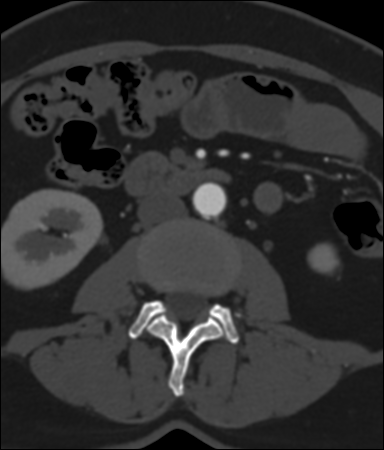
Axial CT angiography image of the abdomen.
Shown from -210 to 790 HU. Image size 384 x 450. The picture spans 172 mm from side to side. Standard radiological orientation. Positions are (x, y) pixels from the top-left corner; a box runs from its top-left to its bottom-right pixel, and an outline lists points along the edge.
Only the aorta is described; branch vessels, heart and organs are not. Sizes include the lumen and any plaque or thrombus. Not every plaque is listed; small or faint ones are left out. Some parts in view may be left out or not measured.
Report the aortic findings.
Abdominal aorta (194, 183)-(225, 216): single lumen, without aneurysm or stenosis, diameter about 15 mm.